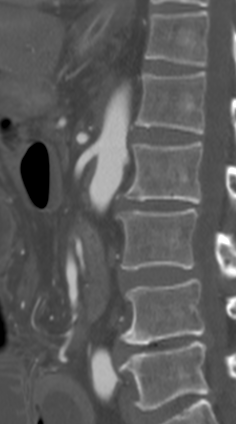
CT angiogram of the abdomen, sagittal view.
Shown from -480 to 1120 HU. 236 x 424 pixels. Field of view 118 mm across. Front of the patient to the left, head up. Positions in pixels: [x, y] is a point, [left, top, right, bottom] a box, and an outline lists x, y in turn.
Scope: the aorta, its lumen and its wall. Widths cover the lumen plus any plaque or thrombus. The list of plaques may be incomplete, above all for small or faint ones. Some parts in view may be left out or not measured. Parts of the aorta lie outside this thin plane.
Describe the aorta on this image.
Abdominal aorta outline [119, 89, 127, 91, 129, 115, 126, 132, 127, 158, 122, 169, 121, 183, 107, 206, 97, 208, 88, 192, 96, 168, 94, 144, 102, 132, 107, 107]: single lumen, without aneurysm or stenosis, only partly in this plane.
Abdominal aorta outline [95, 352, 107, 352, 110, 357, 111, 365, 118, 377, 112, 391, 96, 391, 94, 388, 91, 359]: not aneurysmal, dissected or narrowed, greatest width here about 12 mm.